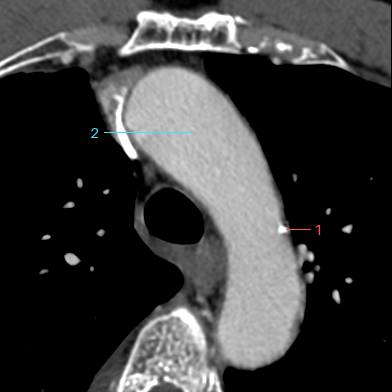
Transverse CT angiography image through the upper chest.
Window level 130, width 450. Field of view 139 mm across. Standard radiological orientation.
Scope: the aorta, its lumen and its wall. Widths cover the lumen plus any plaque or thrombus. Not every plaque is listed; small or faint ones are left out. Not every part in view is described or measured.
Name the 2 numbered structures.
1. Calcified plaque in the aortic arch.
2. Contrast-filled lumen of the aortic arch.
No aneurysm, dissection or stenosis here. Atherosclerosis, with aortic wall calcification.